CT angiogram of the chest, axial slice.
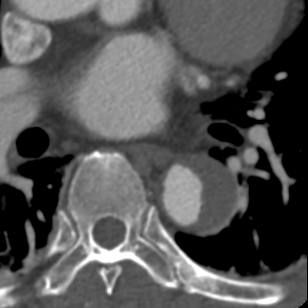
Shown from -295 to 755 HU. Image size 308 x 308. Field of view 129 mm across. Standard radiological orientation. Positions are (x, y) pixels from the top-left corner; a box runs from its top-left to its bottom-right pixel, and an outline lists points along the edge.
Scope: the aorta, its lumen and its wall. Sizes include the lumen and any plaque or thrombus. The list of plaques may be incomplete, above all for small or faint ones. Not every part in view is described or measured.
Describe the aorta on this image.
Descending aorta (159, 154)-(237, 232): non-enhancing thickening of the wall that narrows the lumen, diameter about 32 mm. Patent lumen: (182, 198), on the right side, taking 40% of the vessel's area. Wall thickening: outline (194, 154) (203, 154) (224, 164) (232, 174) (237, 188) (237, 198) (227, 219) (217, 227) (203, 232) (193, 232) (184, 227) (198, 218) (201, 207) (203, 185) (197, 176) (198, 172) (191, 174) (187, 166) (176, 162), on the left side, about 50 HU.